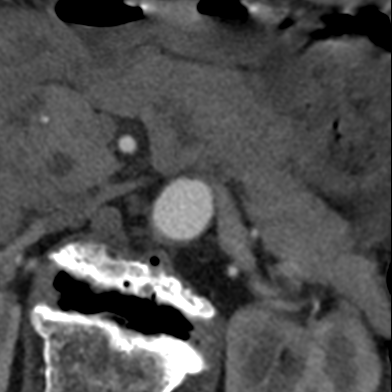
Axial CT angiogram image of the abdomen.
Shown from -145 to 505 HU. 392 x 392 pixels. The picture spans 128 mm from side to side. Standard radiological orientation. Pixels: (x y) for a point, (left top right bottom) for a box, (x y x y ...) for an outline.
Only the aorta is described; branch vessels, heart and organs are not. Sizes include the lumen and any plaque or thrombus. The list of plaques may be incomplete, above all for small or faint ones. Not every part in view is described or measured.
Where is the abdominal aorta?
(150 180 213 244).
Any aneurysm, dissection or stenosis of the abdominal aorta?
Not aneurysmal, dissected or narrowed.
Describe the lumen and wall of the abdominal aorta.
Contrast-filled lumen: about 280 HU.
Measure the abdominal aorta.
Short axis about 18 mm (oblique cut).